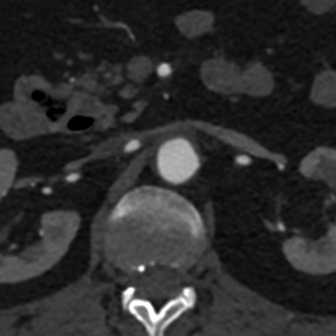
Axial CT angiogram image of the abdomen.
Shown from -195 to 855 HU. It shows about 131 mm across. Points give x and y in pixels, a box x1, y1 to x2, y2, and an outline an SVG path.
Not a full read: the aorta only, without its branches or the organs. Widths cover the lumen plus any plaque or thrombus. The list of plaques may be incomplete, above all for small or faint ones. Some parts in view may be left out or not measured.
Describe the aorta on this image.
Abdominal aorta: x1=157 y1=138 x2=199 y2=182
- finding: no aneurysm, dissection or stenosis
- size: diameter about 17 mm